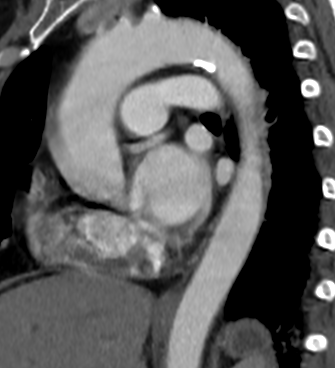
CT angiogram, oblique sagittal view along the aortic arch.
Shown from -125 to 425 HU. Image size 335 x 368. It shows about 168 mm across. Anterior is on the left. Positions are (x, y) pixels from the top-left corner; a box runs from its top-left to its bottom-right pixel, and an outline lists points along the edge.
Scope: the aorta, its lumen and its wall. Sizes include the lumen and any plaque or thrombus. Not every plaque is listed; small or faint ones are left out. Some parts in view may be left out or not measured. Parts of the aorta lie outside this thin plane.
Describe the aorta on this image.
Aorta from the ascending part to the diaphragm: outline (145, 16) (200, 23) (231, 49) (265, 95) (265, 217) (256, 222) (222, 307) (213, 311) (214, 327) (204, 333) (196, 367) (169, 367) (172, 331) (166, 329) (217, 235) (229, 192) (233, 123) (218, 71) (196, 62) (162, 62) (126, 82) (109, 122) (118, 165) (63, 165) (49, 122) (93, 43)
- finding: not aneurysmal, dissected or narrowed
- size: up to about 28 mm wide on this picture
- non-calcified plaque or thrombus: (172, 321); (212, 322)
- calcified plaque: (210, 68)